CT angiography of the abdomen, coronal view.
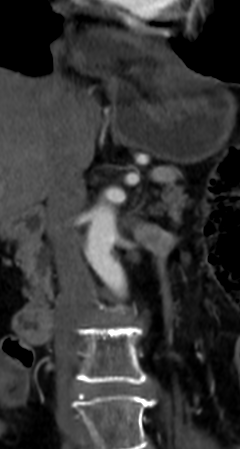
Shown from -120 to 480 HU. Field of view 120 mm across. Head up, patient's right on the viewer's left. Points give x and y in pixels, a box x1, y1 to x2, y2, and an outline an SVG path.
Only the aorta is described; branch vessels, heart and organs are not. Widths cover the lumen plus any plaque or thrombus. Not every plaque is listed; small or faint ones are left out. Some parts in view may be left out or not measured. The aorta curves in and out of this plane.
Findings:
Abdominal aorta x1=85 y1=208 x2=124 y2=290: single lumen, without aneurysm or stenosis, up to about 14 mm wide on this picture. Non-calcified plaque or thrombus: (x=115, y=256), about 100 HU.
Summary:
No aneurysm, dissection or stenosis here. Atherosclerosis, with non-calcified plaque or thrombus.